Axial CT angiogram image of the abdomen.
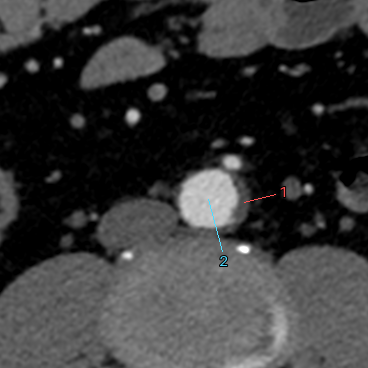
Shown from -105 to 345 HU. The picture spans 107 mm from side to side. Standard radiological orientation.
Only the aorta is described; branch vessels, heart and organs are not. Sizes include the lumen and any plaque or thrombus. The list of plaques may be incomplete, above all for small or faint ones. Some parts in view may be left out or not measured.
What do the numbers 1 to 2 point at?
1. Non-calcified wall material in the abdominal aorta.
2. Contrast-filled lumen of the abdominal aorta.
No aneurysm, dissection or stenosis here. Atherosclerosis, with non-calcified plaque or thrombus.